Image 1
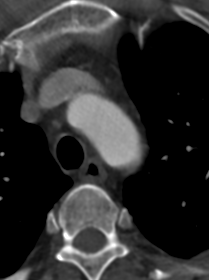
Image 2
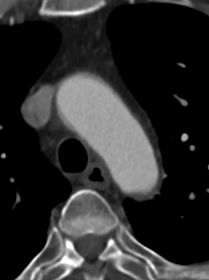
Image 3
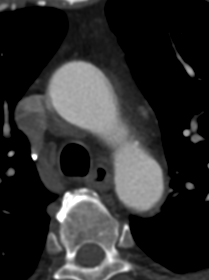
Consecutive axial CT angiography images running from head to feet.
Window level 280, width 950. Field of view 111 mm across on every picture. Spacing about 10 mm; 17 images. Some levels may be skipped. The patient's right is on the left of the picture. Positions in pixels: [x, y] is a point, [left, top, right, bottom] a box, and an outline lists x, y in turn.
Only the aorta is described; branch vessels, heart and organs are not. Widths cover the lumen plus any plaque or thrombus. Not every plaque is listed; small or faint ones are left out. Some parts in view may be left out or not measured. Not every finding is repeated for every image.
Image 3. Aortic arch outline [73, 61, 90, 63, 106, 77, 118, 101, 121, 121, 128, 129, 129, 134, 157, 162, 162, 171, 162, 195, 147, 210, 137, 210, 126, 206, 117, 195, 114, 182, 114, 148, 98, 135, 62, 118, 49, 103, 48, 85, 53, 73, 64, 64]: no aneurysm, dissection or stenosis, seen along its length, about 32 mm in width.
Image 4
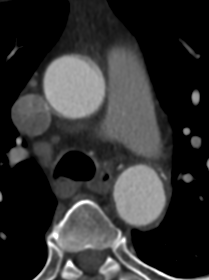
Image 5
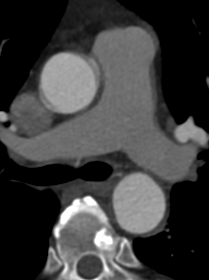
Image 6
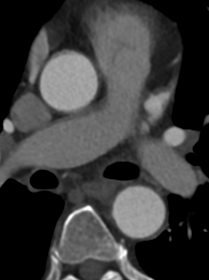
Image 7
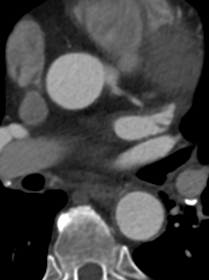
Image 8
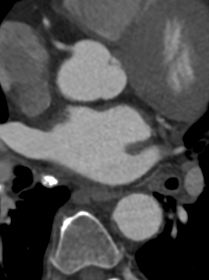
Image 7. Ascending aorta [46, 53, 116, 109]: single lumen, without aneurysm or stenosis, about 29 mm wide, cut at a slant. Descending thoracic aorta [116, 192, 163, 240]: no aneurysm, dissection or stenosis, diameter about 26 mm.
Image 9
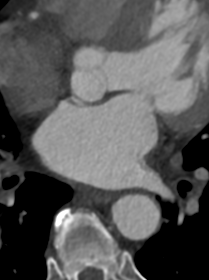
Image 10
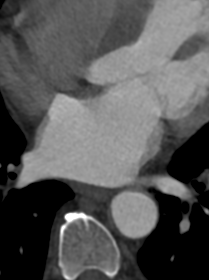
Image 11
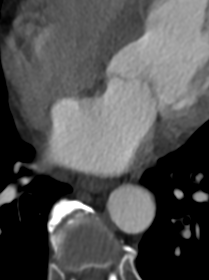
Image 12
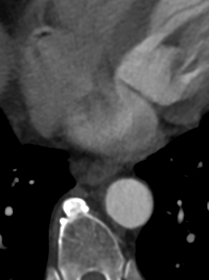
Image 9. Descending thoracic aorta [112, 194, 159, 239]: single lumen, without aneurysm or stenosis, measuring 26 by 24 mm.
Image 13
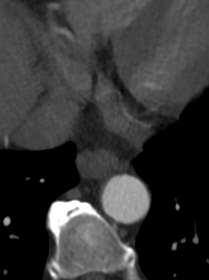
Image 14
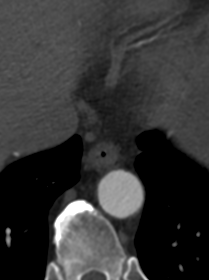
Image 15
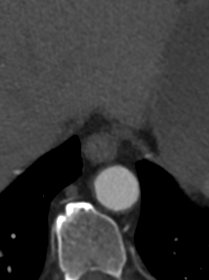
Image 13. Descending thoracic aorta [102, 175, 149, 222]: no aneurysm, dissection or stenosis, diameter about 26 mm.
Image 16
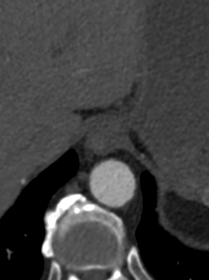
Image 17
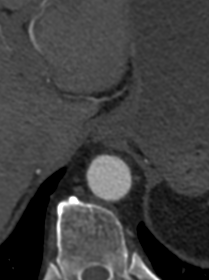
Image 16. Aorta [90, 160, 134, 206]: not aneurysmal, dissected or narrowed, 25 x 24 mm.
Impression:
No aneurysm, dissection or stenosis on these images. Atherosclerosis, with non-calcified plaque or thrombus.